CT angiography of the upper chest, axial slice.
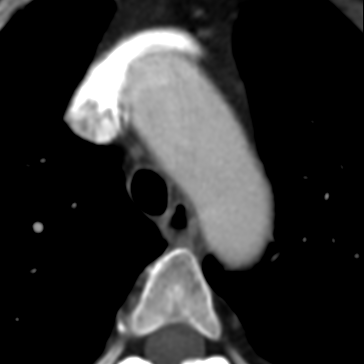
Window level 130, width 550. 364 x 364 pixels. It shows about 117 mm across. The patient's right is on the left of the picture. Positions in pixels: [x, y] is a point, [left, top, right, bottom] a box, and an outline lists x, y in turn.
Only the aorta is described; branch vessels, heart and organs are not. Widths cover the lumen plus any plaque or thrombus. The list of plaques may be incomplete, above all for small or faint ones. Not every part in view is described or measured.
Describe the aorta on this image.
Aortic arch outline [159, 49, 178, 51, 214, 87, 240, 127, 254, 165, 267, 186, 267, 232, 258, 251, 241, 264, 229, 264, 209, 246, 197, 224, 195, 207, 142, 140, 123, 97, 128, 66, 137, 57]: not aneurysmal, dissected or narrowed, cut lengthwise, about 28 mm wide.